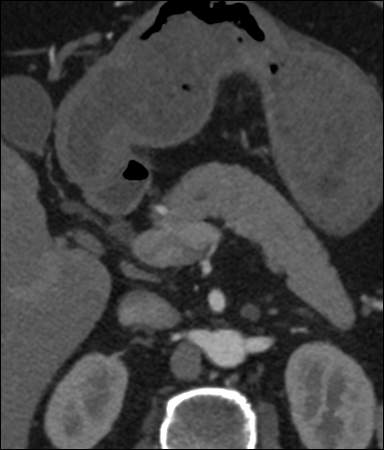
Transverse CT angiography image through the abdomen.
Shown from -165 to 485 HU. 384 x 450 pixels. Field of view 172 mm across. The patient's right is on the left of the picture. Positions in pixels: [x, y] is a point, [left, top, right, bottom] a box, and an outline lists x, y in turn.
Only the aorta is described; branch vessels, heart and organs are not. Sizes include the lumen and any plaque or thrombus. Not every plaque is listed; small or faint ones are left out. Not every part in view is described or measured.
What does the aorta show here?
[{"segment": "abdominal aorta", "location": "[201, 332, 242, 363]", "finding": "unremarkable", "size": "about 14 mm wide, cut at a slant", "lumen": "about 250 HU"}]